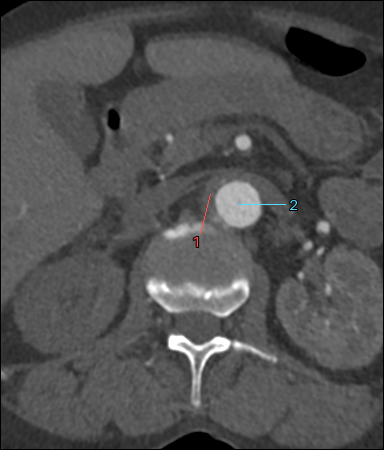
Axial CT angiogram image of the abdomen.
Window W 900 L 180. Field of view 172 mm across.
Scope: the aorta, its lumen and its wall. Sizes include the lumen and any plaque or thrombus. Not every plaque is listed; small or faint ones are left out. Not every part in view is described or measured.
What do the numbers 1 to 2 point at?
1. Non-calcified plaque or thrombus in the abdominal aorta.
2. Patent lumen of the abdominal aorta.
No aneurysm, dissection or stenosis here. Atherosclerosis, with non-calcified plaque or thrombus.